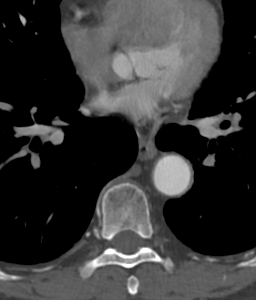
Transverse CT angiogram image through the chest.
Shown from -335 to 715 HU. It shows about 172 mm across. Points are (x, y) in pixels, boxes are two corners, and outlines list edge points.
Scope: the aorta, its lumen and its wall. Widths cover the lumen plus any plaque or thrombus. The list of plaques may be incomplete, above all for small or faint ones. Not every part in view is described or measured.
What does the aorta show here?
[{"segment": "descending aorta", "location": "(154, 156)-(189, 194)", "finding": "no aneurysm, dissection or stenosis", "size": "about 25 mm across", "contrast-filled lumen": "near 440 HU"}]